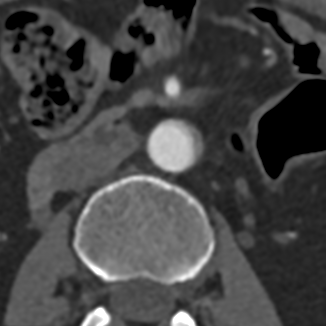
Axial CT angiogram image of the abdomen.
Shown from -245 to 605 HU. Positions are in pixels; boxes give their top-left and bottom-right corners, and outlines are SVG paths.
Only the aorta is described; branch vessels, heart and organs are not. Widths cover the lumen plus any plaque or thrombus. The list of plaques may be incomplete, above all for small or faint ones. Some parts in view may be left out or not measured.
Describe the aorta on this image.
Abdominal aorta outline M166 124H174L190 138V159L182 169L173 171L157 164L149 151L152 133Z: single lumen, without aneurysm or stenosis.